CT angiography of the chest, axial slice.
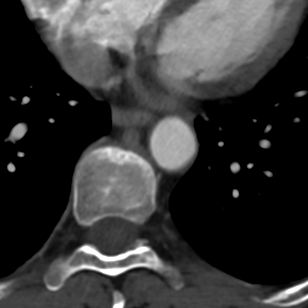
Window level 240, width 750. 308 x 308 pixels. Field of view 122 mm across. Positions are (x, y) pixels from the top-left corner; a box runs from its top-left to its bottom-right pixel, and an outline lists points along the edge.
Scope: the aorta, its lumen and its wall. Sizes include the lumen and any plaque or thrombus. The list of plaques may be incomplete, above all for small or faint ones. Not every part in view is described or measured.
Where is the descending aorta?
Outline (166, 120) (181, 121) (194, 142) (194, 159) (184, 169) (167, 169) (152, 152) (152, 134).
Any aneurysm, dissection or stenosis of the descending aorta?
Not aneurysmal, dissected or narrowed.
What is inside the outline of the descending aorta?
Patent lumen: about 370 HU.
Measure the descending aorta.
Measuring 20 by 17 mm.